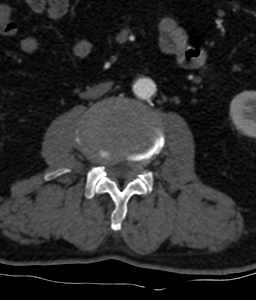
CT angiogram of the abdomen, axial slice.
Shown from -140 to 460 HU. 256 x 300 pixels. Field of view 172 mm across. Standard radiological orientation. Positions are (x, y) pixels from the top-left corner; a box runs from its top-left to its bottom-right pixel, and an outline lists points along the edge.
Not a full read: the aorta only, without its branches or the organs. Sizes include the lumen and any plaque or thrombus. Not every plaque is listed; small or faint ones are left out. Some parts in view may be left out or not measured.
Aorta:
Abdominal aorta outline (142, 78) (150, 79) (155, 85) (154, 92) (148, 98) (139, 97) (133, 90) (133, 85): single lumen, without aneurysm or stenosis, diameter about 14 mm.
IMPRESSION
No aneurysm, dissection or stenosis here.